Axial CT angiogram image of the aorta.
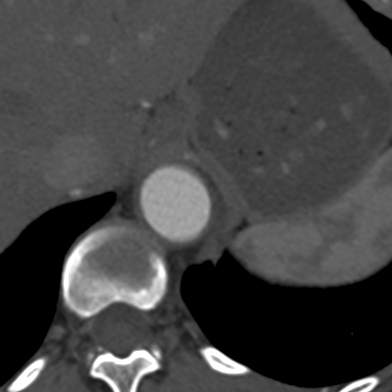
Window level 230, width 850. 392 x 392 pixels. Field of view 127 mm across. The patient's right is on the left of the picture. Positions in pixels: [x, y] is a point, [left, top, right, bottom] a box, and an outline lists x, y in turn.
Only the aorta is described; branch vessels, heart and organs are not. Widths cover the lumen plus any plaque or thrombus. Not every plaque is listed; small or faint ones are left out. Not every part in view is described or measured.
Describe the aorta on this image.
Aorta: outline [166, 167, 187, 171, 202, 184, 208, 196, 206, 223, 183, 240, 158, 232, 145, 217, 141, 203, 145, 181, 157, 169]
- finding: no aneurysm, dissection or stenosis
- size: measuring 24 by 21 mm